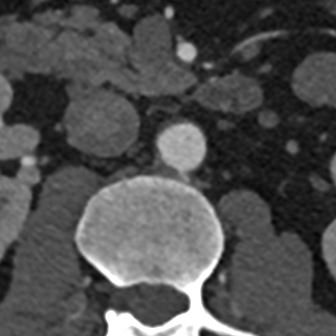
Transverse CT angiography image through the abdomen.
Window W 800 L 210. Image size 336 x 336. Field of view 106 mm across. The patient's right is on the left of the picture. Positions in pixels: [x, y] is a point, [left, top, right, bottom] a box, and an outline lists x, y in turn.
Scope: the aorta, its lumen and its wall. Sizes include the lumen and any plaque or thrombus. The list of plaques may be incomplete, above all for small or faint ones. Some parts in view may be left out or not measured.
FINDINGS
Abdominal aorta outline [175, 124, 192, 124, 203, 137, 203, 157, 190, 170, 177, 170, 160, 153, 158, 137]: no aneurysm, dissection or stenosis, diameter about 15 mm.
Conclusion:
No aneurysm, dissection or stenosis here.